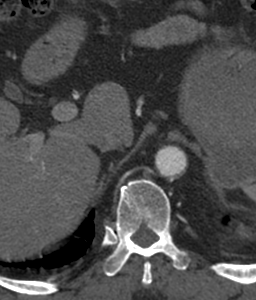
Transverse CT angiography image through the aorta.
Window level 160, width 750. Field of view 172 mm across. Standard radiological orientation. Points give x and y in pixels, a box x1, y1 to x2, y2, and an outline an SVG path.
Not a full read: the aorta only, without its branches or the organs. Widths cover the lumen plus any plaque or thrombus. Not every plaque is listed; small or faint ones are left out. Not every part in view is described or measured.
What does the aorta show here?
Aorta x1=157 y1=148 x2=184 y2=174: single lumen, without aneurysm or stenosis, 19 x 18 mm.